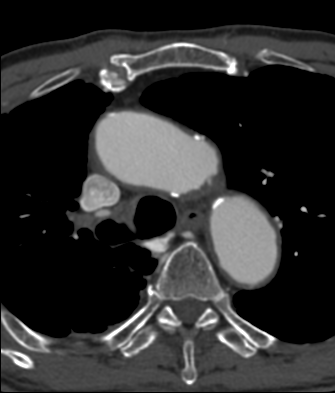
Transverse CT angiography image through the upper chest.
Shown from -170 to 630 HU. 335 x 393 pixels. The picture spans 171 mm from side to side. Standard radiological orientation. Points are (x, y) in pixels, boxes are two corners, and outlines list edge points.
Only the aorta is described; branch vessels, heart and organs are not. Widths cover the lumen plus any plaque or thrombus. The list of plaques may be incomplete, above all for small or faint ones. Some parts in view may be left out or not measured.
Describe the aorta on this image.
Aortic arch: outline (109, 111) (152, 115) (180, 130) (205, 138) (222, 164) (220, 192) (228, 198) (242, 197) (253, 203) (278, 233) (281, 250) (277, 269) (265, 283) (240, 287) (221, 274) (203, 237) (204, 218) (212, 203) (208, 195) (173, 197) (123, 185) (92, 162) (90, 142) (98, 123)
- finding: mildly dilated
- size: seen along its length, about 37 mm in width
- lumen: near 350 HU
- non-calcified wall material: outline (92, 139) (95, 140) (96, 152) (104, 170) (98, 168) (90, 158); outline (209, 210) (211, 211) (210, 233) (217, 259) (212, 255) (203, 237) (203, 222); outline (218, 161) (222, 164) (223, 169) (220, 185) (210, 193) (188, 194) (188, 191) (198, 189) (205, 181) (211, 182) (211, 176) (217, 172)
- calcified plaque: (174, 194); (196, 137); (219, 201)